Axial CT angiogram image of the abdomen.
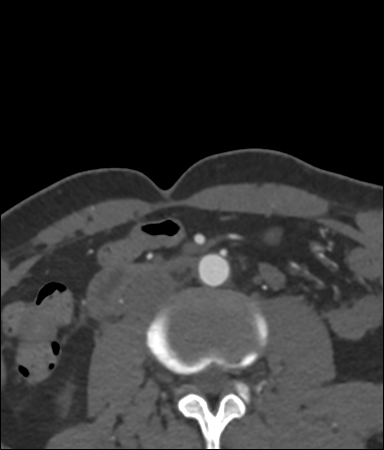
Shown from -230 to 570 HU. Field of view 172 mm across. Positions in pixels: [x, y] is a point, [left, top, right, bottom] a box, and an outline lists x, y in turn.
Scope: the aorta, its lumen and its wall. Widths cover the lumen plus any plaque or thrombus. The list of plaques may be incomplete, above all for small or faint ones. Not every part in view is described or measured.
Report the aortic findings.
Abdominal aorta: outline [207, 255, 218, 255, 227, 263, 227, 276, 219, 284, 207, 284, 200, 277, 200, 261]
- finding: single lumen, without aneurysm or stenosis
- size: measuring 14 by 12 mm